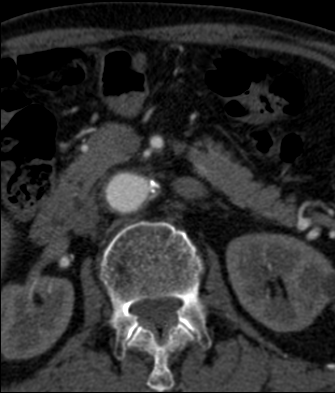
Transverse CT angiography image through the aorta.
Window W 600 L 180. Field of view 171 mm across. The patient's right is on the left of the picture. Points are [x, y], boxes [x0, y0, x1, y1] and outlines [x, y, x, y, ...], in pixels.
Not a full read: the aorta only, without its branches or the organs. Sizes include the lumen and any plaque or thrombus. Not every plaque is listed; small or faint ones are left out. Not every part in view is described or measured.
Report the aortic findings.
[{"segment": "aorta", "location": "[100, 172, 152, 214]", "finding": "not aneurysmal, dissected or narrowed", "size": "diameter about 24 mm", "lumen": "outline [119, 174, 130, 174, 144, 179, 142, 190, 146, 190, 147, 194, 135, 209, 119, 210, 112, 206, 106, 197, 109, 183], near 260 HU"}]